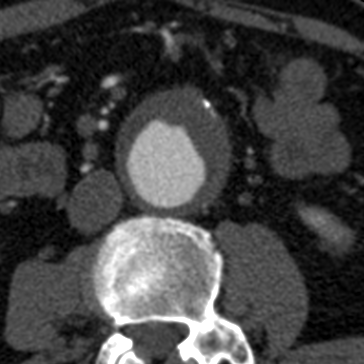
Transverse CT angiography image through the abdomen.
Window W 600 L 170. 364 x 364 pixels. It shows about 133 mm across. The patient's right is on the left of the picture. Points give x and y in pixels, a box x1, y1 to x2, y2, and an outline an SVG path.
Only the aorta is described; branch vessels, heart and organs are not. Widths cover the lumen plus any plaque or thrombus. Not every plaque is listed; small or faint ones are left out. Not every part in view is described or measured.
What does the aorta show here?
Abdominal aorta x1=116 y1=90 x2=229 y2=216: aneurysm, about 44 mm across. Patent lumen: outline M153 121L182 128L203 161L201 184L188 201L174 206H158L146 201L136 191L129 175L127 162L136 138Z, on the right posterior side, about 280 HU. Non-calcified plaque or thrombus: (x=199, y=123), nearly circumferential. Wall calcification: (x=207, y=104), along the left anterior wall.